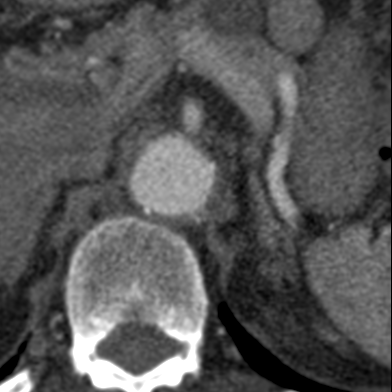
Axial CT angiography image of the aorta.
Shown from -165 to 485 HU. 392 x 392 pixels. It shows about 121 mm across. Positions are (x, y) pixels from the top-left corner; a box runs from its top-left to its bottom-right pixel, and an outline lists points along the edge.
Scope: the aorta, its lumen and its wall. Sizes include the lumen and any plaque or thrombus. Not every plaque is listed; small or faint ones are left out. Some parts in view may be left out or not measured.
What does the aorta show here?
Aorta (130, 137)-(214, 214): not aneurysmal, dissected or narrowed, 26 x 24 mm. Patent lumen: about 240 HU.